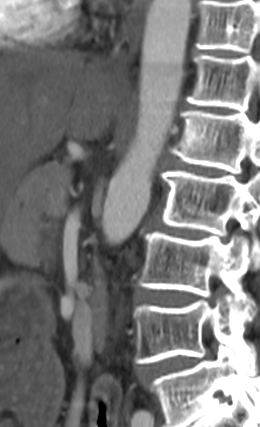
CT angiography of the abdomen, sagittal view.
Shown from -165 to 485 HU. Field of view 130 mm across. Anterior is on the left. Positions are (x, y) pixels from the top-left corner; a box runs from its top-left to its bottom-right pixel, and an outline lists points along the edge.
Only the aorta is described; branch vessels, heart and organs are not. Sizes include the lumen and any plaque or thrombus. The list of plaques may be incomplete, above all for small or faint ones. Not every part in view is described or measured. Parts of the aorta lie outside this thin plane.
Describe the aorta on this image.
Aorta from the descending thoracic part to the abdominal part outline (149, 0) (194, 0) (193, 15) (187, 23) (180, 64) (182, 72) (170, 121) (149, 174) (148, 200) (132, 230) (122, 239) (113, 241) (104, 229) (105, 204) (110, 182) (138, 135) (148, 23) (145, 15): single lumen, without aneurysm or stenosis, cut off-center by this plane.